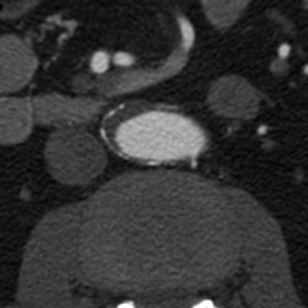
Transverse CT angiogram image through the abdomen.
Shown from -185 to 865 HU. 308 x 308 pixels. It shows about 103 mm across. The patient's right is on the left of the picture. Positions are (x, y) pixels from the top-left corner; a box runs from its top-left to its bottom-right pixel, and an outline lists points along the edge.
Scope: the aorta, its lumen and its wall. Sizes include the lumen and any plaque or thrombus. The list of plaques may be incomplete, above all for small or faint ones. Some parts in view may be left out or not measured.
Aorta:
Abdominal aorta (103, 107)-(202, 165): single lumen, without aneurysm or stenosis, cut lengthwise, about 18 mm wide. Lumen: (151, 136), about 500 HU. Non-calcified wall material: (132, 112).
IMPRESSION
No aneurysm, dissection or stenosis here. Atherosclerosis, with non-calcified plaque or thrombus.